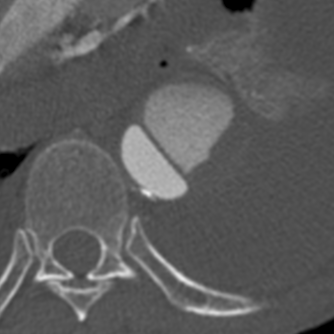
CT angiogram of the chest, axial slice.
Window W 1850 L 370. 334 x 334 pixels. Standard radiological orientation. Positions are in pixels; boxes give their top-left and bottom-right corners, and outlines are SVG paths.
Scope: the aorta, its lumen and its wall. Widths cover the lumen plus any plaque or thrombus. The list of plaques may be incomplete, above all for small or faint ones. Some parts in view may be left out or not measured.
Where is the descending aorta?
x1=120 y1=72 x2=245 y2=202.
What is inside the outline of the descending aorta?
True lumen: outline M133 124L146 132L181 174L188 186L182 196L174 200L156 199L151 191L138 188L122 161V135Z, along the right posterior wall, about 700 HU. False lumen: (x=181, y=120), on the anterior side, about 430 HU. Non-calcified wall material: (x=139, y=115), on the right anterior side; outline M183 72H196L215 79L228 93L192 83L162 84L164 79Z, on the anterior side; outline M233 105L238 107L245 125L241 156L221 182L208 189L190 191L184 175L209 159V149L230 124Z, along the left posterior wall. Wall calcification: (x=148, y=193), on the right posterior side.
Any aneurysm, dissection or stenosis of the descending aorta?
Dissection, with two lumens.